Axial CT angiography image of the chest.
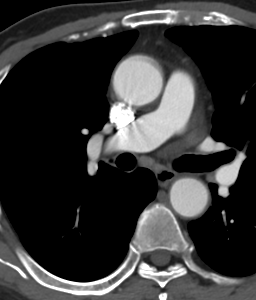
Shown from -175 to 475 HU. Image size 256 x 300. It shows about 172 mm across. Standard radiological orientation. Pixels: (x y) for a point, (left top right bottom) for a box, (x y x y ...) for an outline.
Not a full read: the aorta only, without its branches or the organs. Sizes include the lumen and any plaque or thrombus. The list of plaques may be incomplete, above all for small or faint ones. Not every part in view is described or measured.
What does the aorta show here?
Ascending aorta: outline (135 56 146 57 158 70 161 76 161 87 158 94 152 100 141 105 131 104 114 87 114 75 119 65 123 61)
- finding: no aneurysm, dissection or stenosis
- size: 33 x 30 mm
Descending thoracic aorta: outline (181 179 193 179 199 182 206 190 206 202 204 206 199 212 193 215 183 215 172 205 170 198 172 186)
- finding: single lumen, without aneurysm or stenosis
- size: about 25 mm across